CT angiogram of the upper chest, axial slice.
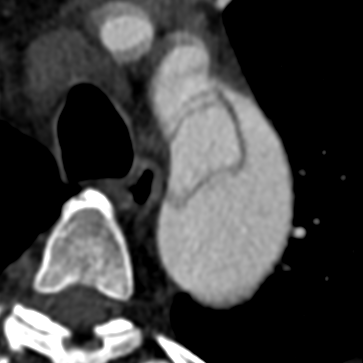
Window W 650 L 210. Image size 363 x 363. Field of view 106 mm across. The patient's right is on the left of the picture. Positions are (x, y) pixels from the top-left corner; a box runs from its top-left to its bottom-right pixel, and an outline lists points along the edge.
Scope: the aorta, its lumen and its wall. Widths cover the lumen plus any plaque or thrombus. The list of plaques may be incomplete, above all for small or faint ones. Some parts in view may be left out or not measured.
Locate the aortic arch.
(154, 49)-(291, 301).
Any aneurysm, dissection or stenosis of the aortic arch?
Dissection.
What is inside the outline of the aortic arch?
True lumen: outline (201, 90) (208, 93) (226, 123) (247, 139) (251, 167) (249, 174) (227, 177) (226, 191) (216, 186) (206, 199) (198, 193) (177, 213) (168, 209) (165, 201) (170, 160) (174, 156) (171, 117) (180, 115) (181, 102), near 330 HU. False lumen: (221, 247), near 310 HU.
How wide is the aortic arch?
Cut lengthwise, about 37 mm wide.